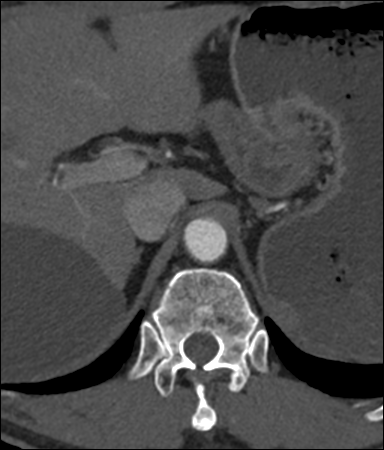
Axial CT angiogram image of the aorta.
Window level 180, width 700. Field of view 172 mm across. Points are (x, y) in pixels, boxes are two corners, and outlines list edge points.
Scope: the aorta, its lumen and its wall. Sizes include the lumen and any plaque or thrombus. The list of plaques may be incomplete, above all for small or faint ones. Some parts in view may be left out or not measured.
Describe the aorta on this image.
Aorta: outline (195, 219) (212, 219) (224, 230) (225, 247) (217, 258) (201, 260) (189, 251) (185, 229)
- finding: no aneurysm, dissection or stenosis
- size: about 19 mm across
- lumen: about 310 HU